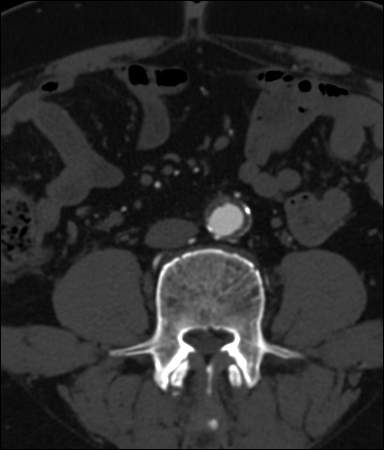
CT angiography of the abdomen, axial slice.
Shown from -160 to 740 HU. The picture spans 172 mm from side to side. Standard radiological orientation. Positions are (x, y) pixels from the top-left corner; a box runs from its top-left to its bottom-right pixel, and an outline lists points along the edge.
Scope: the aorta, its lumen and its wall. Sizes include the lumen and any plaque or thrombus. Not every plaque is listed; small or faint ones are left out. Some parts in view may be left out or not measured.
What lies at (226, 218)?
Lumen of the abdominal aorta.
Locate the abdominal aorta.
(206, 198)-(251, 237).
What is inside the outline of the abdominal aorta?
Lumen: outline (225, 203) (239, 207) (243, 220) (239, 228) (223, 235) (213, 231) (213, 225) (208, 218) (216, 207), about 410 HU. Non-calcified wall material: outline (221, 198) (226, 198) (226, 201) (207, 214) (207, 209), along the right anterior wall, about 60 HU. Wall calcification: (210, 228), along the right posterior wall; (247, 210), on the left side.
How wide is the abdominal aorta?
Measuring 21 by 18 mm.
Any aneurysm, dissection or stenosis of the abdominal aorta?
Not aneurysmal, dissected or narrowed.